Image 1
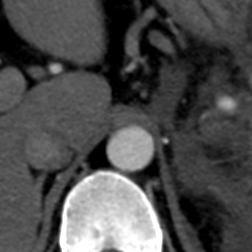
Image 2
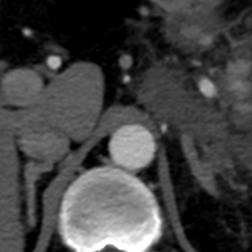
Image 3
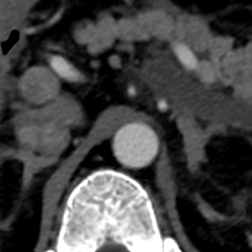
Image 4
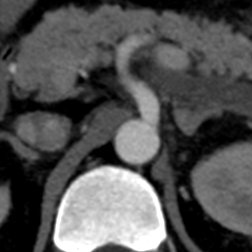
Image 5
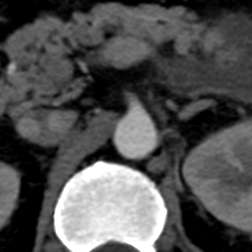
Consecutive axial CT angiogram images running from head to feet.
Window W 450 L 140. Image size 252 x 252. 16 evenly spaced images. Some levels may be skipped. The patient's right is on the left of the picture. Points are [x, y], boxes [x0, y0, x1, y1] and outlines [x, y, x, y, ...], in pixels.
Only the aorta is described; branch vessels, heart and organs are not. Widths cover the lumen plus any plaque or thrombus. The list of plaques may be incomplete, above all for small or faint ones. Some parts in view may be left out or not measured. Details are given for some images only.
Image 4. Aorta outline [144, 119, 155, 119, 157, 147, 142, 162, 126, 160, 116, 148, 116, 137, 126, 123]: no aneurysm, dissection or stenosis.
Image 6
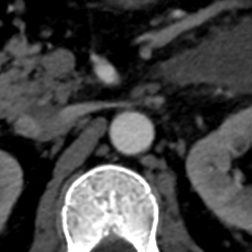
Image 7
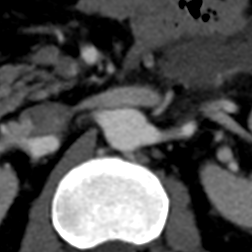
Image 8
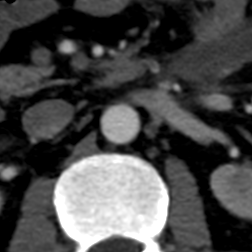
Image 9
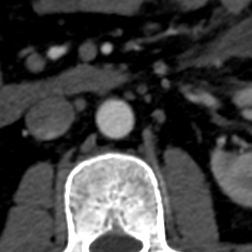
Image 8. Abdominal aorta outline [122, 105, 135, 113, 137, 130, 127, 140, 116, 142, 104, 134, 102, 119, 106, 111]: no aneurysm, dissection or stenosis.
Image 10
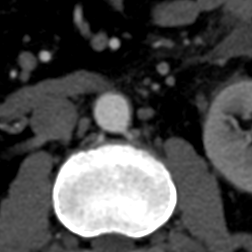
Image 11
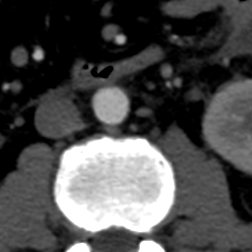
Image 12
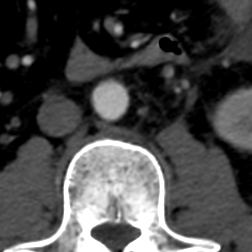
Image 12. Abdominal aorta outline [105, 83, 119, 85, 127, 97, 123, 112, 115, 118, 102, 116, 94, 102, 94, 92]: single lumen, without aneurysm or stenosis.
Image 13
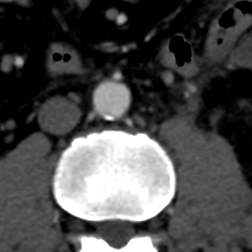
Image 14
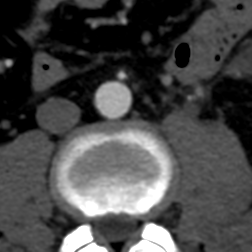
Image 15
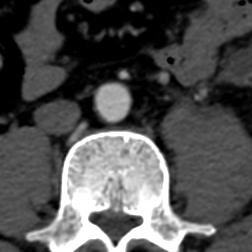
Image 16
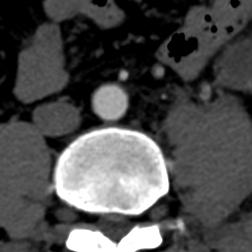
Image 14. Abdominal aorta outline [107, 83, 118, 83, 129, 92, 127, 110, 119, 116, 108, 116, 98, 108, 96, 94]: no aneurysm, dissection or stenosis.
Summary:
No aneurysm, dissection or stenosis on these images.